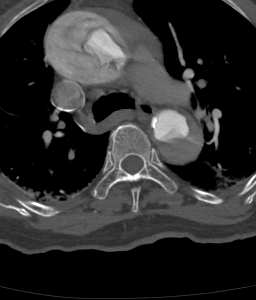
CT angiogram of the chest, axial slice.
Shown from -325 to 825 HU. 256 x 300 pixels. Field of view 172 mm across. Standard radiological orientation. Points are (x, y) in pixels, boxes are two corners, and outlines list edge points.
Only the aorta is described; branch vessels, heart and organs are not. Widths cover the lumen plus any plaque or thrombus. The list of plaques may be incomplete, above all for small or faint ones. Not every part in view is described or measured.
FINDINGS
Ascending aorta (46, 11)-(127, 83): dissected, with a true and a false lumen, measuring 56 by 47 mm. True lumen: (103, 49), on the left side. False lumen: (65, 59), nearly circumferential, about 280 HU.
Descending thoracic aorta (151, 110)-(201, 162): dissection, measuring 40 by 29 mm. True lumen: outline (162, 110) (174, 110) (185, 117) (189, 130) (189, 134) (186, 138) (174, 137) (173, 142) (166, 142) (154, 137) (153, 131) (157, 128) (156, 124) (159, 122) (158, 117) (155, 115), along the right anterior wall, near 510 HU. False lumen: (183, 150), on the left posterior side, near 130 HU. Wall calcification: (153, 125), on the right anterior side.
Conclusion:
Dissection of the ascending aorta and descending thoracic aorta. Stanford type A dissection, since it involves the ascending aorta. Aortic wall calcification.